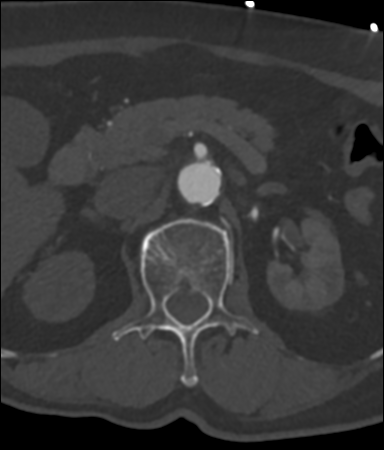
CT angiogram of the aorta, axial slice.
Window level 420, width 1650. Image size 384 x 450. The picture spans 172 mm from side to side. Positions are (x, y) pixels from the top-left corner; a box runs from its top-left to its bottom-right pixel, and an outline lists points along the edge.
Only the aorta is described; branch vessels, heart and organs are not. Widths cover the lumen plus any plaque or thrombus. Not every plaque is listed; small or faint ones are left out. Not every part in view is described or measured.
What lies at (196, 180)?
Contrast-filled lumen of the aorta.
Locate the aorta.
(179, 158)-(219, 204).
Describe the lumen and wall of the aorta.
Contrast-filled lumen: outline (197, 162) (206, 162) (219, 173) (219, 183) (215, 183) (200, 195) (197, 201) (189, 201) (180, 191) (179, 175) (186, 167), near 620 HU.
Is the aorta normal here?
Not aneurysmal, dissected or narrowed.
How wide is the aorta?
Diameter about 20 mm.